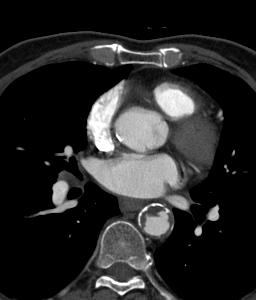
CT angiogram of the chest, axial slice.
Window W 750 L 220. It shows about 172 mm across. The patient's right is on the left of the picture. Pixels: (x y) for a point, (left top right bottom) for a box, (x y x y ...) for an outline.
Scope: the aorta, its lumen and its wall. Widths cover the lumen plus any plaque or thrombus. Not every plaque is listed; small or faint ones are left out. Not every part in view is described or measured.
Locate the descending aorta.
Outline (151 204 164 205 172 213 174 225 171 229 161 234 151 234 139 227 137 221 138 215 146 206).
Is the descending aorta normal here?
Non-enhancing wall thickening beside the lumen.
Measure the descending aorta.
25 x 21 mm.
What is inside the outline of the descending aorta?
Lumen: outline (161 211 165 212 167 215 166 221 168 227 160 234 151 234 147 232 144 229 147 217 159 217), along the posterior wall, taking 45% of the vessel's area, near 360 HU. Wall thickening: outline (150 207 160 207 162 209 157 213 158 216 147 216 143 228 141 218 143 212), on the right anterior side; (170 218), on the left side. Calcified plaque: (145 208), along the right anterior wall.